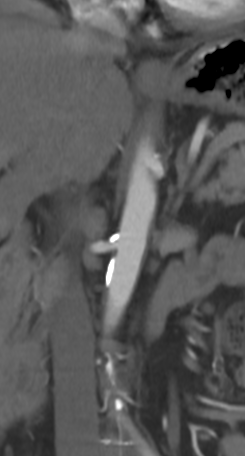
CT angiography of the abdomen, coronal view.
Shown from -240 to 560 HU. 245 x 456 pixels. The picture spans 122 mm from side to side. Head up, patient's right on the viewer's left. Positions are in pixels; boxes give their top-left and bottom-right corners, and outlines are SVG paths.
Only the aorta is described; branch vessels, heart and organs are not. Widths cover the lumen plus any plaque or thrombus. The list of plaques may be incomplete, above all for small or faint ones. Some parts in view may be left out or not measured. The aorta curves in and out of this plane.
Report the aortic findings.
Abdominal aorta outline M143 150H149L160 157L158 160L160 169L154 171L148 178L154 203L148 218L142 253L132 286L119 311H111L110 287L105 284L106 273L113 258L118 254V247L113 240L114 236L121 231L137 160Z: no aneurysm, dissection or stenosis, cut off-center by this plane. Wall calcification: (x=109, y=274); (x=114, y=237).